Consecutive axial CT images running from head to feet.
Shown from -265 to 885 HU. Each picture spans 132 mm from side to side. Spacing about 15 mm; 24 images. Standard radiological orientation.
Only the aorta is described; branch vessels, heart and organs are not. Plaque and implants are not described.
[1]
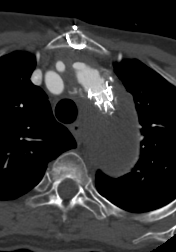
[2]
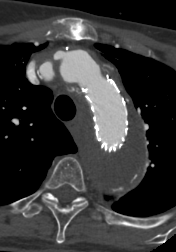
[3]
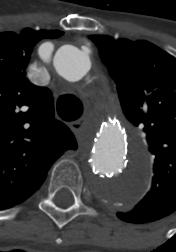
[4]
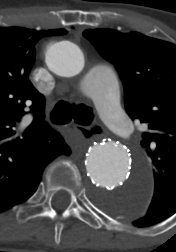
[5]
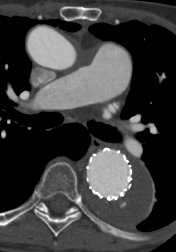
Images 1 to 5: ascending aorta, aortic arch and descending aorta.
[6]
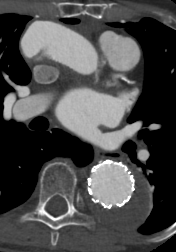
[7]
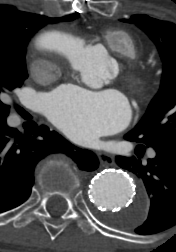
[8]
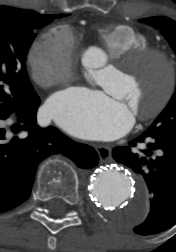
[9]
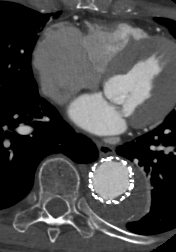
Images 6 to 9: ascending aorta and descending aorta.
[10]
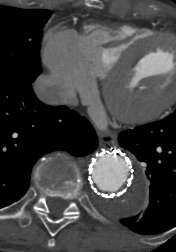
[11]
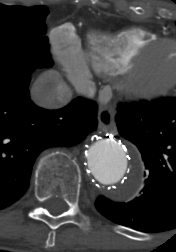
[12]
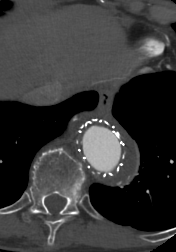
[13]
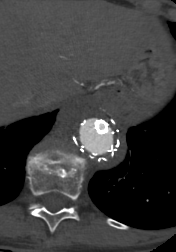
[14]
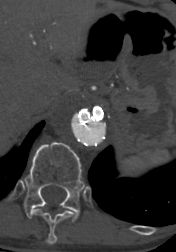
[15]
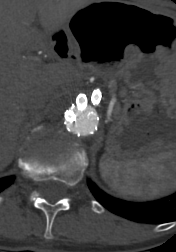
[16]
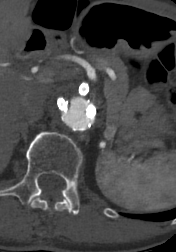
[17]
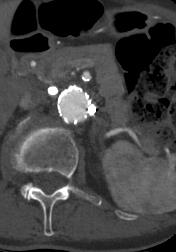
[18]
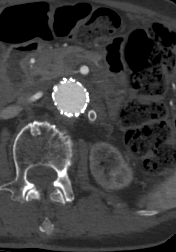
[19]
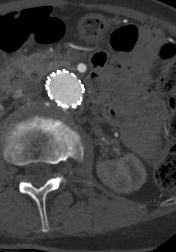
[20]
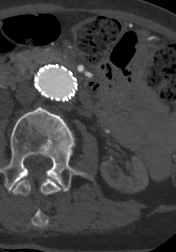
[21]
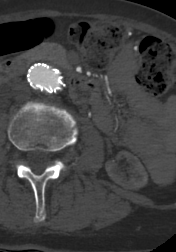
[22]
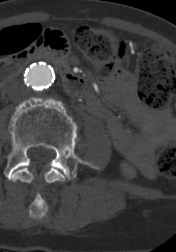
Images 20-22 pass through the abdominal aorta.
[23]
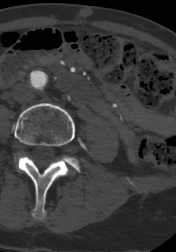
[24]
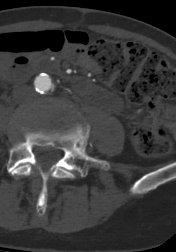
Images 23 to 24: abdominal aorta and aortic bifurcation.
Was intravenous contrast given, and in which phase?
Contrast-enhanced, arterial phase.
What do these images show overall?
Taken as a whole, the scan shows an aortic aneurysm.